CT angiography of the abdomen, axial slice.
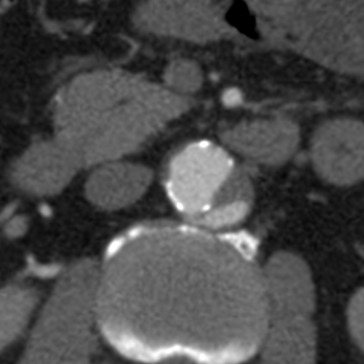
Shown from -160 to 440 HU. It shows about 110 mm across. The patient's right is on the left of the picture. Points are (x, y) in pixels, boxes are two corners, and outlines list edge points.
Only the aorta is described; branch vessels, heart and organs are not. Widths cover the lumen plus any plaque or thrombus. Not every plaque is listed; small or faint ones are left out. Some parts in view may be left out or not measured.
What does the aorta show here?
[{"segment": "abdominal aorta", "location": "outline (197, 139) (207, 139) (229, 152) (249, 185) (249, 204) (231, 224) (186, 224) (166, 193) (170, 162) (188, 141)", "finding": "dissection", "size": "measuring 28 by 24 mm", "true lumen": "(198, 174), on the right anterior side, near 250 HU", "false lumen": "(224, 215), along the left posterior wall, near 230 HU", "non-calcified plaque or thrombus": "outline (235, 170) (245, 177) (249, 201) (216, 208) (212, 197), on the left side, about 60 HU", "wall calcification": "(179, 206), along the right wall; (203, 144), along the anterior wall; (206, 207), along the posterior wall"}]